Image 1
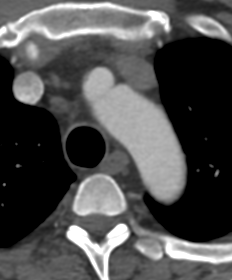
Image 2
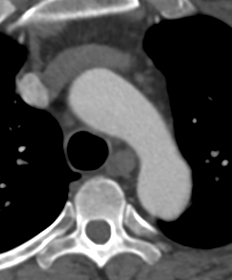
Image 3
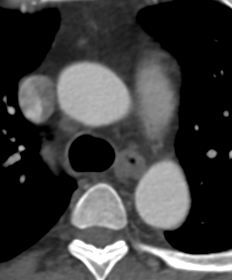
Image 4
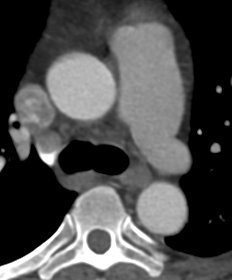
Axial CT angiogram series of the aorta from top to bottom.
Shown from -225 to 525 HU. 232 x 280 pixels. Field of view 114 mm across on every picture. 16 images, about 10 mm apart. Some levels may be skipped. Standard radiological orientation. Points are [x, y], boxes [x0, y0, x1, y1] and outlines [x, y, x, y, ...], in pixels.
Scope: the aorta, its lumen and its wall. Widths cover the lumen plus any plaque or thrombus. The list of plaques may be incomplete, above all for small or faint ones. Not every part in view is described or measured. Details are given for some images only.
Image 3. Ascending aorta [58, 63, 129, 123]: unremarkable, short axis about 29 mm (oblique cut). Descending thoracic aorta [135, 162, 187, 227]: normal, short axis about 26 mm (oblique cut).
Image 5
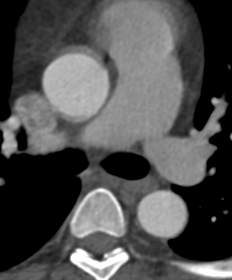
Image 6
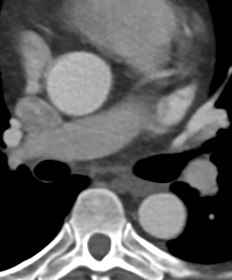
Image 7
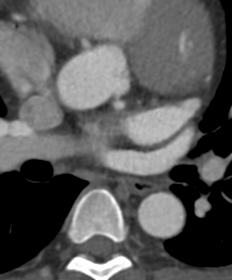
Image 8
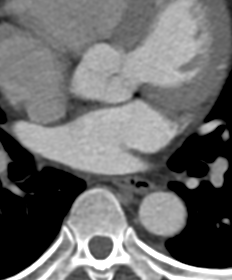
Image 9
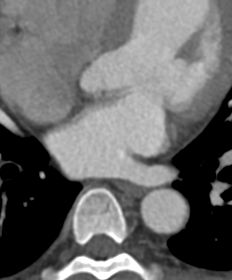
Image 9. Descending thoracic aorta [142, 190, 185, 231]: unremarkable, measuring 22 by 21 mm.
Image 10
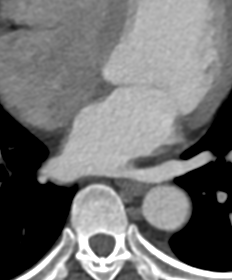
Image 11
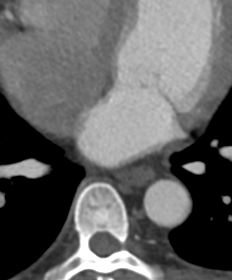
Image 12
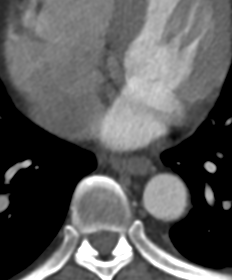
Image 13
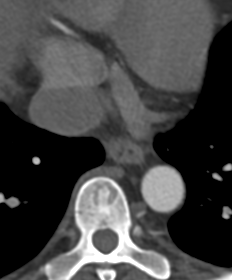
Image 10. Descending thoracic aorta [143, 187, 186, 228]: unremarkable, measuring 22 by 21 mm.
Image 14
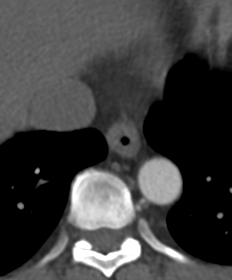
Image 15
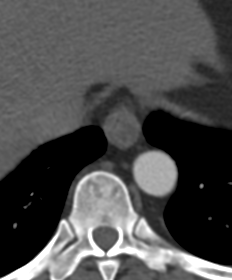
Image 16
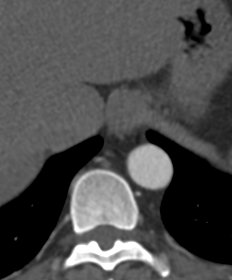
Image 16. Aorta [128, 146, 171, 187]: unremarkable, about 21 mm across.
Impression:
No aneurysm, dissection or stenosis on these images.